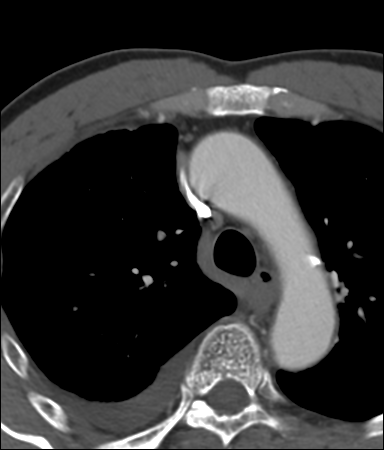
Transverse CT angiography image through the upper chest.
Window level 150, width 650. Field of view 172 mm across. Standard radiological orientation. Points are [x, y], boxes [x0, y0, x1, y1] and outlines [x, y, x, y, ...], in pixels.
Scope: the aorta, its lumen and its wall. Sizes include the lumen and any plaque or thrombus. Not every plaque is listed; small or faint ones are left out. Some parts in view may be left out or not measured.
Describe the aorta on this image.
Aortic arch outline [216, 134, 240, 135, 261, 151, 294, 208, 309, 250, 318, 258, 332, 308, 332, 330, 326, 348, 305, 365, 282, 365, 273, 347, 273, 332, 284, 300, 284, 278, 270, 243, 247, 219, 218, 206, 210, 198, 202, 198, 191, 184, 192, 155, 206, 138]: no aneurysm, dissection or stenosis, seen along its length, about 31 mm in width. Calcified plaque: [316, 261].